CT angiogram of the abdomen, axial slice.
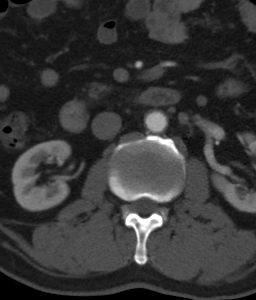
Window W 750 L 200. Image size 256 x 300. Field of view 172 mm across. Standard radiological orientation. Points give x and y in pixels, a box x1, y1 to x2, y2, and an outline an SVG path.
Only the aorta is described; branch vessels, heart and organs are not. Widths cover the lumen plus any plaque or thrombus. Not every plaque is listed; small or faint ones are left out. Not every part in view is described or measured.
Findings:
Abdominal aorta outline M153 109L162 111L167 119L165 128L157 133L148 131L143 123L145 114Z: single lumen, without aneurysm or stenosis, measuring 17 by 17 mm. Lumen: (x=156, y=121).
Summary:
No aneurysm, dissection or stenosis here.